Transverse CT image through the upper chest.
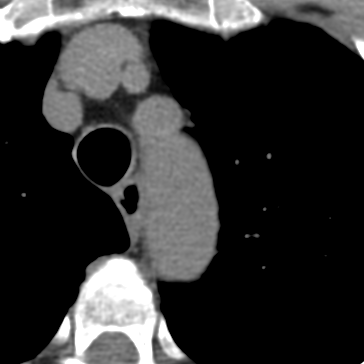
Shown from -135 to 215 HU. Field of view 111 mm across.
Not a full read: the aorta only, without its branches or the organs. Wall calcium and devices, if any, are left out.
Aortic parts shown: aortic arch.
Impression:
This is an unenhanced scan. Attenuation in the aorta is near 40 HU. No significant aortic disease.